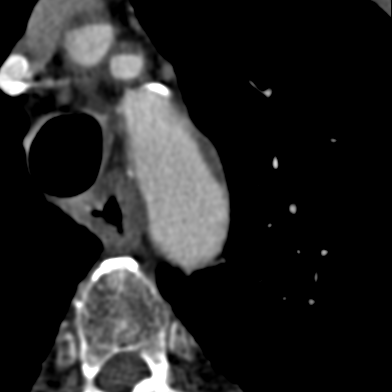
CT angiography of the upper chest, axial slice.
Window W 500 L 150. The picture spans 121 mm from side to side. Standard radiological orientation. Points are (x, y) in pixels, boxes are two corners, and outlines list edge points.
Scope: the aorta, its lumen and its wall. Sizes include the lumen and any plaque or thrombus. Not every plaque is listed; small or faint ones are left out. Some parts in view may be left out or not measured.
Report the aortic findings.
Aortic arch: (119, 80)-(229, 264)
- finding: not aneurysmal, dissected or narrowed
- size: seen along its length, about 26 mm in width
- non-calcified wall material: outline (194, 131) (220, 157) (229, 185) (226, 201) (223, 189) (210, 174) (191, 138), about 50 HU
- calcified plaque: (158, 87)